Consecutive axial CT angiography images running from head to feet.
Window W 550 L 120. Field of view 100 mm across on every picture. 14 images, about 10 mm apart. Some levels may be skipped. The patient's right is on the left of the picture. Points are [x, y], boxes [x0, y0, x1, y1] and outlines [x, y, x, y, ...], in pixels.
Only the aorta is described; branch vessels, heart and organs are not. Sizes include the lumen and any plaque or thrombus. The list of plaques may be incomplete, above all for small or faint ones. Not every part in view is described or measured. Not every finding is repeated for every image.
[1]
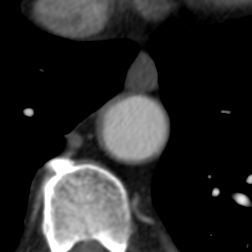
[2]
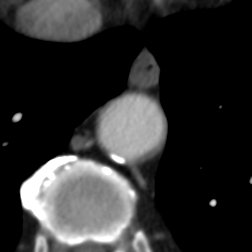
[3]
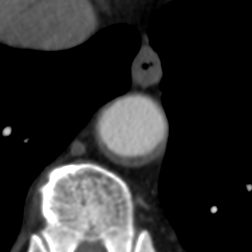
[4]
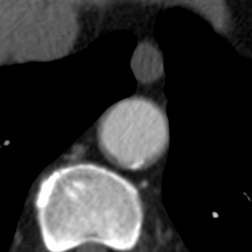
Image 2. Descending thoracic aorta outline [127, 95, 144, 96, 156, 105, 163, 117, 163, 137, 131, 163, 117, 163, 108, 156, 107, 149, 100, 141, 100, 122, 107, 108]: single lumen, without aneurysm or stenosis, measuring 28 by 24 mm. Wall calcification: [118, 159], on the posterior side.
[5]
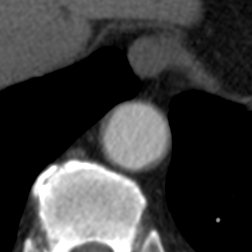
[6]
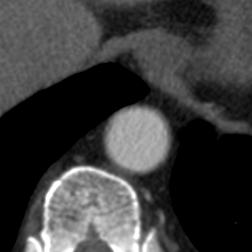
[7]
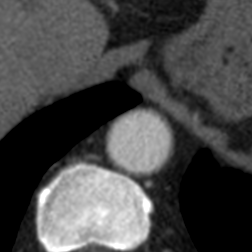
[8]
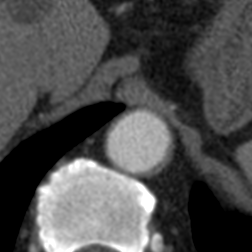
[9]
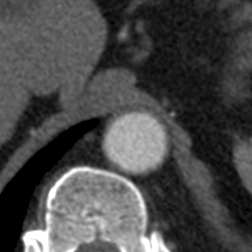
Image 8. Aorta outline [137, 110, 152, 113, 165, 126, 168, 146, 156, 165, 144, 171, 128, 171, 110, 158, 108, 134, 125, 115]: not aneurysmal, dissected or narrowed, 25 x 23 mm.
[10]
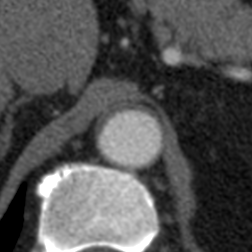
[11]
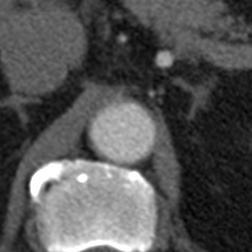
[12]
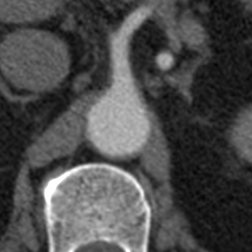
Image 10. Aorta outline [122, 112, 146, 113, 160, 127, 161, 146, 142, 165, 121, 165, 111, 160, 100, 148, 103, 127, 117, 113]: single lumen, without aneurysm or stenosis, 25 x 22 mm.
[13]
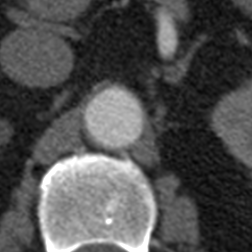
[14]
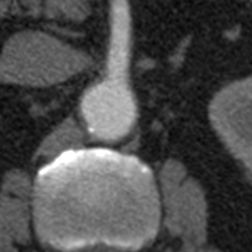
Image 13. Abdominal aorta outline [107, 88, 124, 90, 141, 108, 141, 132, 132, 143, 120, 148, 103, 146, 86, 127, 85, 108]: single lumen, without aneurysm or stenosis, 24 x 23 mm.
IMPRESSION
Mild dilatation of the aorta, seen on image 12. No dissection or stenosis on these images. Atherosclerosis, with aortic wall calcification.